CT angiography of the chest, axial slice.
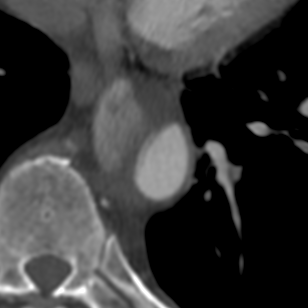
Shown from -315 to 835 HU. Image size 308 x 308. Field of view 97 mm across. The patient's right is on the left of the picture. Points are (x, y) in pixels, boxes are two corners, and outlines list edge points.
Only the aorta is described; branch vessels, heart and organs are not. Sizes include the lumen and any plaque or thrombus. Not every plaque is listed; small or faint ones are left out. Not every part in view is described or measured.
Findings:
Descending thoracic aorta (95, 80)-(186, 198): dissection, with two lumens, about 27 mm wide, cut at a slant. True lumen: outline (174, 125) (186, 144) (184, 178) (164, 198) (146, 196) (135, 180) (140, 154) (157, 135), on the left posterior side, about 400 HU. False lumen: outline (116, 80) (128, 84) (130, 101) (139, 116) (119, 140) (122, 154) (112, 170) (103, 165) (95, 151) (95, 133) (101, 97), along the right anterior wall, near 160 HU. Non-calcified wall material: outline (132, 80) (153, 88) (164, 99) (171, 117) (171, 125) (139, 154) (134, 172) (139, 194) (117, 190) (103, 172) (106, 167) (112, 171) (118, 168) (123, 155) (120, 140) (140, 116) (131, 101) (129, 82), near 10 HU.
IMPRESSION
Dissection of the descending thoracic aorta.